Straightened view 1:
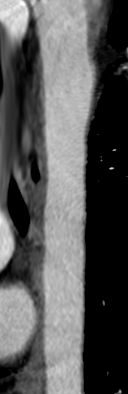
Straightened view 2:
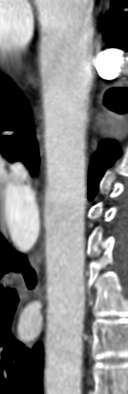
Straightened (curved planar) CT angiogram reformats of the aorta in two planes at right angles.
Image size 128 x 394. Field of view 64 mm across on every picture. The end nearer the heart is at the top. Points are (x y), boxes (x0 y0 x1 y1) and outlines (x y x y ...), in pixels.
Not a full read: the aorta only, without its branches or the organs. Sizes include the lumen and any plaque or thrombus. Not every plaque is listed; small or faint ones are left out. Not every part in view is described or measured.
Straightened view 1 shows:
Aorta from the ascending part to the descending thoracic part (38 0 93 393): no aneurysm, dissection or stenosis, greatest width here about 24 mm.
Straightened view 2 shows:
Aorta from the ascending part to the descending thoracic part (35 0 95 393): not aneurysmal, dissected or narrowed, up to about 26 mm wide on this picture.
Summary:
No aneurysm, dissection or stenosis here.